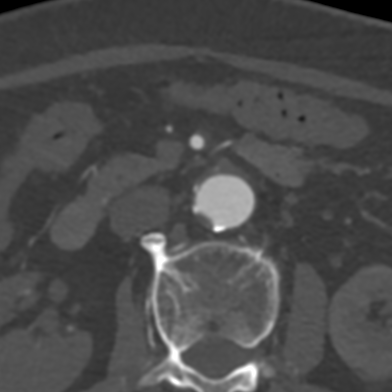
Axial CT angiography image of the abdomen.
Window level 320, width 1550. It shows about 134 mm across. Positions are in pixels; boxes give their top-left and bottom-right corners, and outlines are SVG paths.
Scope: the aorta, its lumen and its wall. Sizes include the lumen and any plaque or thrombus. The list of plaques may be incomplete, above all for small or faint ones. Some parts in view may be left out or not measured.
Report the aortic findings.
[{"segment": "abdominal aorta", "location": "x1=191 y1=166 x2=252 y2=228", "finding": "not aneurysmal, dissected or narrowed", "size": "measuring 22 by 21 mm", "lumen": "(x=227, y=195)", "non-calcified wall material": "outline M216 166H234L242 170L246 178L234 175L207 177L206 172Z, along the anterior wall, near 70 HU"}]